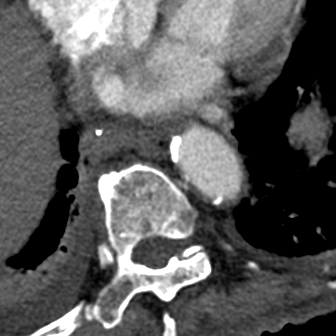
CT angiography of the chest, axial slice.
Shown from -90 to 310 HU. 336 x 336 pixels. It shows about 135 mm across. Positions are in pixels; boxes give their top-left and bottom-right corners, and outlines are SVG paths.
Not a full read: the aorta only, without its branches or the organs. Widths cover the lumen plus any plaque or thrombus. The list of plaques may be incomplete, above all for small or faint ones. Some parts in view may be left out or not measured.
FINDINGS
Descending thoracic aorta outline M192 129L213 133L235 158L238 187L223 199H215L193 182H188L184 178V168L171 160V141Z: not aneurysmal, dissected or narrowed, short axis about 21 mm (oblique cut). Contrast-filled lumen: about 200 HU. Calcified plaque: (x=174, y=146), along the right anterior wall.
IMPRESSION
No aneurysm, dissection or stenosis here. Atherosclerosis, with aortic wall calcification.